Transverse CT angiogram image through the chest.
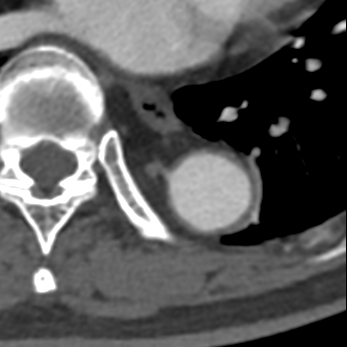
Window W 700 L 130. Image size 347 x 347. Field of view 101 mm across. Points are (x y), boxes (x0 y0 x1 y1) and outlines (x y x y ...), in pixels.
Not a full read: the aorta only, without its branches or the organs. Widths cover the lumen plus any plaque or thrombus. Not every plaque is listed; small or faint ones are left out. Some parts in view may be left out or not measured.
Findings:
Descending aorta (170 152 254 231): not aneurysmal, dissected or narrowed, about 24 mm across. Contrast-filled lumen: near 290 HU. Non-calcified plaque or thrombus: (233 159), along the left anterior wall, near 60 HU.
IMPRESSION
No aneurysm, dissection or stenosis here. Atherosclerosis, with non-calcified plaque or thrombus.